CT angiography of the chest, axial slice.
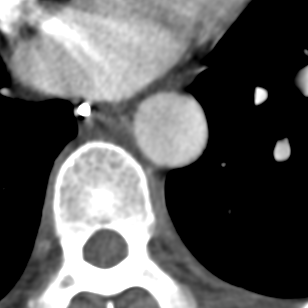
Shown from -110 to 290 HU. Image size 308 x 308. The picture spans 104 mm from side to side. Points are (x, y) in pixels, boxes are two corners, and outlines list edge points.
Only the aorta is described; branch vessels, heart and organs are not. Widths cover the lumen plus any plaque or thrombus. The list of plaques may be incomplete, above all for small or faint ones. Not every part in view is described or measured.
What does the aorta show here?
Descending thoracic aorta: (135, 94)-(206, 164)
- finding: single lumen, without aneurysm or stenosis
- size: measuring 25 by 24 mm